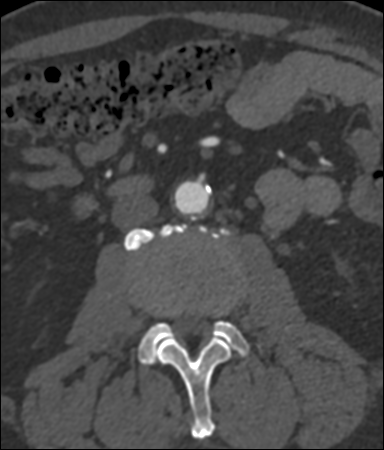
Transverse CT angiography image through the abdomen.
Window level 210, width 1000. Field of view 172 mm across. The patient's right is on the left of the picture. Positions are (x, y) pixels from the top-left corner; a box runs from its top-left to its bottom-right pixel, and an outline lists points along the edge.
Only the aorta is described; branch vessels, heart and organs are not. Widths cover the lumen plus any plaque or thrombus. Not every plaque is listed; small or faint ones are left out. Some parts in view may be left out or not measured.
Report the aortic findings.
Abdominal aorta outline (188, 177) (202, 179) (213, 187) (212, 207) (201, 218) (183, 218) (171, 203) (171, 194) (176, 184): not aneurysmal, dissected or narrowed, about 19 mm across. Lumen: (192, 196). Wall calcification: (208, 189), on the left anterior side.